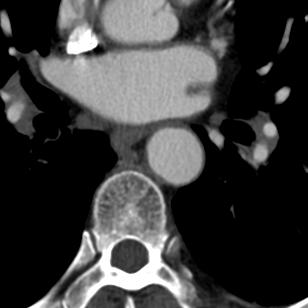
Axial CT angiogram image of the chest.
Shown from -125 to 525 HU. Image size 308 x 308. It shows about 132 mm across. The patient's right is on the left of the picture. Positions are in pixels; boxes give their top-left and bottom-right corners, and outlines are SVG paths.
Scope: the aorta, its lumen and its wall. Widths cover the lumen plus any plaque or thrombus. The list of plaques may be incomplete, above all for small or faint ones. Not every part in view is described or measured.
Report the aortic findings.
Descending aorta x1=143 y1=125 x2=207 y2=188: no aneurysm, dissection or stenosis, diameter about 27 mm. Contrast-filled lumen: outline M164 128L184 129L199 145V169L186 182L173 183L165 179L153 171L148 161V144Z. Non-calcified plaque or thrombus: outline M145 149L152 171L173 184H182L181 188L161 185L148 173L143 162Z, along the right posterior wall; outline M199 136L207 150V162L202 174L190 183L189 181L198 175L201 166V148L197 141Z, on the left side.